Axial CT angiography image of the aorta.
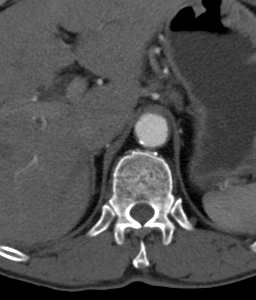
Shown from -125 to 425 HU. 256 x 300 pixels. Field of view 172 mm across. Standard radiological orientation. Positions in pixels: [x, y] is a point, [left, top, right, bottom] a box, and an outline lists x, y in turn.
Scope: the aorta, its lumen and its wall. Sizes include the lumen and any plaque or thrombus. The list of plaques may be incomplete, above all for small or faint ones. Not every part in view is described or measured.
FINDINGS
Aorta [135, 112, 171, 148]: no aneurysm, dissection or stenosis, about 25 mm across. Contrast-filled lumen: outline [146, 113, 156, 114, 165, 120, 167, 134, 165, 140, 158, 145, 145, 145, 137, 136, 135, 125, 140, 117]. Non-calcified plaque or thrombus: outline [167, 118, 171, 124, 171, 136, 167, 142], on the left side. Wall calcification: [141, 142], along the right posterior wall.
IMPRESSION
No aneurysm, dissection or stenosis here. Atherosclerosis, with calcified plaque and non-calcified plaque or thrombus.